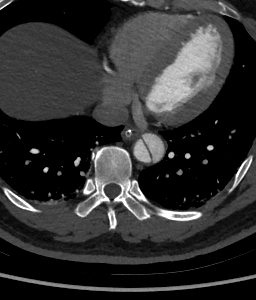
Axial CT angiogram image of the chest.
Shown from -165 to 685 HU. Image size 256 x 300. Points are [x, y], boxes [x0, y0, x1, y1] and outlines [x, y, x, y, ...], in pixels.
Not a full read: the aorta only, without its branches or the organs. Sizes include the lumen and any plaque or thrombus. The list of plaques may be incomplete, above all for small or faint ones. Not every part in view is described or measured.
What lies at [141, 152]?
True lumen of the descending aorta.
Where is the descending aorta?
Outline [144, 134, 155, 135, 163, 144, 163, 153, 156, 161, 144, 162, 139, 160, 134, 155, 135, 144].
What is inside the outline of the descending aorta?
True lumen: outline [140, 139, 148, 152, 150, 158, 149, 162, 139, 160, 134, 155, 135, 144], along the right posterior wall, about 410 HU. False lumen: outline [144, 134, 155, 135, 163, 144, 163, 153, 156, 161, 153, 161, 152, 153, 142, 137], along the left anterior wall, about 360 HU.
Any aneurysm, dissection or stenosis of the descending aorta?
Dissection, with two lumens.